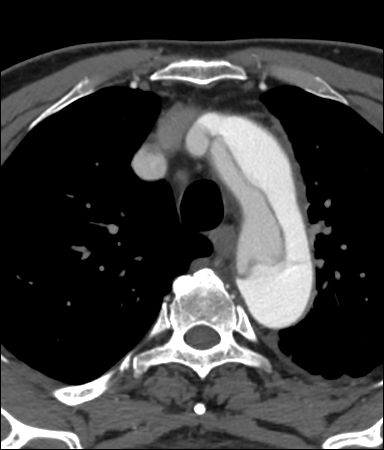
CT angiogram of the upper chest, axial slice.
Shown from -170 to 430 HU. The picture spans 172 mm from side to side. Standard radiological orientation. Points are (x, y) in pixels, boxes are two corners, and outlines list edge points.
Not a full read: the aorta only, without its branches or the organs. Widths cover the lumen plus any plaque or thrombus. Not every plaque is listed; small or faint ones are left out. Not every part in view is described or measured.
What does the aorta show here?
Aortic arch outline (210, 114) (245, 117) (260, 126) (275, 138) (290, 164) (294, 196) (308, 242) (312, 281) (309, 298) (302, 314) (287, 326) (270, 327) (260, 323) (249, 311) (237, 285) (237, 249) (245, 222) (245, 212) (236, 194) (222, 179) (207, 149) (207, 117): dissection, seen along its length, about 33 mm in width. True lumen: outline (213, 141) (231, 154) (235, 165) (240, 165) (255, 184) (270, 213) (278, 214) (284, 224) (279, 235) (285, 245) (279, 256) (259, 264) (244, 288) (237, 285) (237, 279) (246, 278) (237, 269) (237, 249) (245, 212) (215, 166). False lumen: (276, 298), near 360 HU.